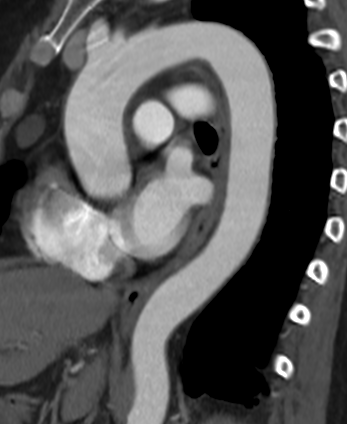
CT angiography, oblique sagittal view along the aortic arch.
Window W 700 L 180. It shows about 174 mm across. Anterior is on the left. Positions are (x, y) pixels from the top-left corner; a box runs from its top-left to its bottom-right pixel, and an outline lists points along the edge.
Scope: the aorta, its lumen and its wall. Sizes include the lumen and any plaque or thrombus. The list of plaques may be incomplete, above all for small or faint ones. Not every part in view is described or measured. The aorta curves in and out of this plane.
FINDINGS
Aorta from the ascending part to the diaphragm (65, 24)-(271, 423): no aneurysm, dissection or stenosis, up to about 28 mm wide on this picture.
Impression:
No aneurysm, dissection or stenosis here.